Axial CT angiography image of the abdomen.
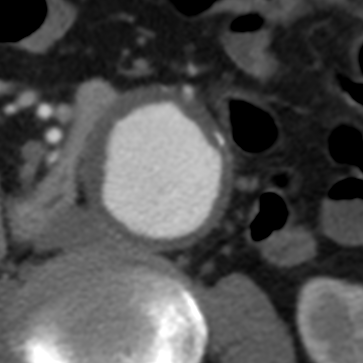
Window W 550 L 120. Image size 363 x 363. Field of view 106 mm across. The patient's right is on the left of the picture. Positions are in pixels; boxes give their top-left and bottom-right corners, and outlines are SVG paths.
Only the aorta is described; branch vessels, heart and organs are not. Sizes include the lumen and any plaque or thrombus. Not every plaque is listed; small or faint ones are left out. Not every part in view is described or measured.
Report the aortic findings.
Abdominal aorta: x1=77 y1=87 x2=235 y2=245
- finding: aneurysmal
- size: about 46 mm across
- patent lumen: (x=161, y=174), about 240 HU
- non-calcified wall material: (x=93, y=160), nearly circumferential, near 20 HU